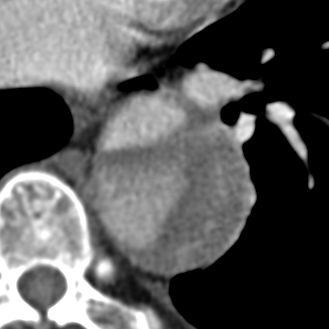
CT angiogram of the chest, axial slice.
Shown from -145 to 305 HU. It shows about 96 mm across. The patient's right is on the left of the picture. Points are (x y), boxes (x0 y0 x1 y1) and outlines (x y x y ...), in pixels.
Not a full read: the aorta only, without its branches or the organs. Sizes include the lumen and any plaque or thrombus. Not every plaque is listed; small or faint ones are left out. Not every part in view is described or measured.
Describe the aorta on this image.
[{"segment": "descending thoracic aorta", "location": "outline (157 94 169 94 189 117 205 121 222 133 243 161 250 187 247 215 236 239 219 256 194 268 168 270 143 263 115 240 101 217 99 175 106 161 103 138 108 124 134 98)", "finding": "dissection", "size": "measuring 52 by 43 mm", "true lumen": "outline (157 94 166 101 174 100 185 113 183 124 165 138 143 146 137 143 103 150 108 124 134 98), on the right anterior side", "false lumen": "outline (168 173 174 179 167 187 176 196 157 222 155 238 143 247 120 240 101 216 108 210 101 181 116 179 113 200 129 191 126 180 132 186), on the right posterior side, near 130 HU", "non-calcified plaque or thrombus": "outline (187 117 233 145 250 202 243 228 219 256 168 270 143 263 121 243 143 248 156 238 177 196 177 168 124 178 119 193 103 164 113 149 164 140), along the left posterior wall, about 40 HU"}]